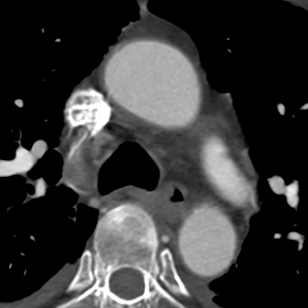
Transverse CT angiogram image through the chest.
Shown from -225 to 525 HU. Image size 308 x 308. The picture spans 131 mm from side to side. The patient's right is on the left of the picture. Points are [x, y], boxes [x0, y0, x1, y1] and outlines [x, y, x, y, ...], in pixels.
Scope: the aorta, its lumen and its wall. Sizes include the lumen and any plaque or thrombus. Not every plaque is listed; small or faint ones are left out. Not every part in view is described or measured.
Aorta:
Ascending aorta outline [135, 42, 158, 42, 170, 46, 191, 66, 197, 86, 197, 107, 184, 124, 159, 124, 151, 121, 124, 107, 110, 94, 105, 81, 108, 63, 118, 51]: single lumen, without aneurysm or stenosis, about 33 mm wide, cut at a slant. Lumen: near 280 HU.
Descending aorta outline [200, 208, 216, 210, 229, 223, 233, 232, 232, 256, 224, 267, 212, 274, 200, 274, 193, 270, 185, 262, 179, 245, 185, 216]: not aneurysmal, dissected or narrowed, 29 x 23 mm. Lumen: near 260 HU.
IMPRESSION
No aneurysm, dissection or stenosis here.